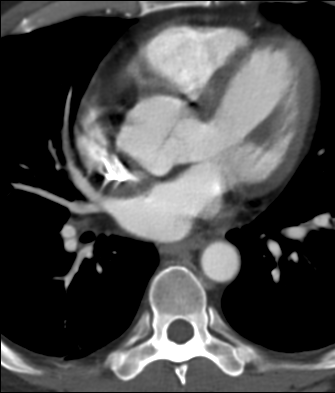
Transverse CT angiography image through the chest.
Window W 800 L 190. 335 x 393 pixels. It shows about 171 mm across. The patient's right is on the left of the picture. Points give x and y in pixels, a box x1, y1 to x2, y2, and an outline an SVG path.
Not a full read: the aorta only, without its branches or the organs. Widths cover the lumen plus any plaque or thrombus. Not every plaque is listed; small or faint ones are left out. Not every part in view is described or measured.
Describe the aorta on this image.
[{"segment": "descending aorta", "location": "outline M213 242L228 244L237 255V269L225 281H215L207 277L202 268L204 249Z", "finding": "not aneurysmal, dissected or narrowed", "size": "21 x 18 mm"}]